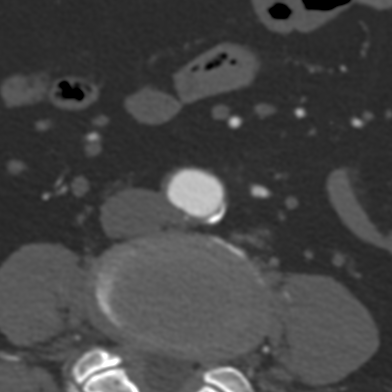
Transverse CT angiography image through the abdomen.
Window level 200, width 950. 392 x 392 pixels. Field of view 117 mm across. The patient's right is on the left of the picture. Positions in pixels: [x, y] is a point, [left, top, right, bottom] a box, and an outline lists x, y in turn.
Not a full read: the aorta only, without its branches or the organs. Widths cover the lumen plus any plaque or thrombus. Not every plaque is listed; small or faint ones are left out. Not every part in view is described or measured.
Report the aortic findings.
Abdominal aorta [205, 202]: no dissection or stenosis seen.